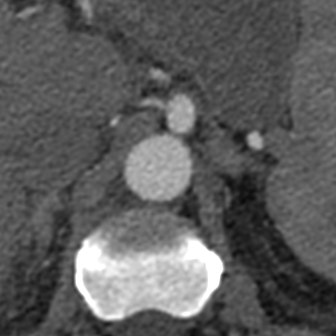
Transverse CT angiography image through the aorta.
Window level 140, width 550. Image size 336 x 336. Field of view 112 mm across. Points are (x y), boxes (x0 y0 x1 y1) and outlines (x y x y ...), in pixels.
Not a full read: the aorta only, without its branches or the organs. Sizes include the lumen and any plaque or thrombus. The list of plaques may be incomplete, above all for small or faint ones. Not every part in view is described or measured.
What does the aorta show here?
Aorta outline (152 136 172 136 188 150 188 182 168 200 144 198 127 183 129 153): not aneurysmal, dissected or narrowed, about 22 mm across.